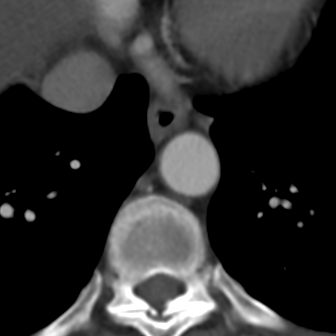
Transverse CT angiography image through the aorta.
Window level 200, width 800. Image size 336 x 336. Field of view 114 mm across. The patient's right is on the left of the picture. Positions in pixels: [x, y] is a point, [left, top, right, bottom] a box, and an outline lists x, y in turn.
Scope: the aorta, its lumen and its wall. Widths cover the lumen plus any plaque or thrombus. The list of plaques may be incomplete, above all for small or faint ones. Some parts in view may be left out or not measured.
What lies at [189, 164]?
Lumen of the aorta.
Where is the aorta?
[163, 135, 215, 194].
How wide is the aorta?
Measuring 20 by 18 mm.
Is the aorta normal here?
No aneurysm, dissection or stenosis.
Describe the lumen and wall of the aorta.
Lumen: about 300 HU.